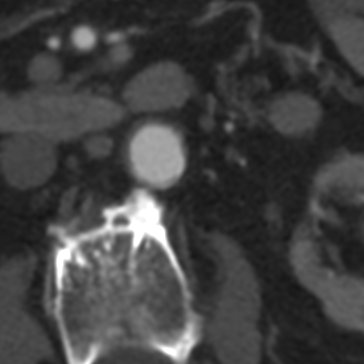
CT angiogram of the abdomen, axial slice.
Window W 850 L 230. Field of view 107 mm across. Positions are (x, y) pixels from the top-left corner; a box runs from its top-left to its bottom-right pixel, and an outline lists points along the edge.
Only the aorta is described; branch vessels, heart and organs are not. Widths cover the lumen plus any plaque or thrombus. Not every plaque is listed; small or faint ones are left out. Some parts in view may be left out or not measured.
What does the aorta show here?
Abdominal aorta (131, 126)-(185, 185): single lumen, without aneurysm or stenosis, about 17 mm across. Lumen: near 350 HU.